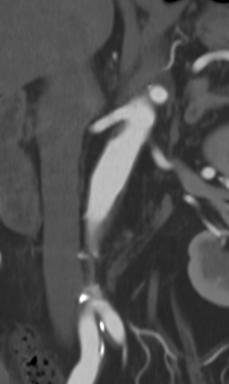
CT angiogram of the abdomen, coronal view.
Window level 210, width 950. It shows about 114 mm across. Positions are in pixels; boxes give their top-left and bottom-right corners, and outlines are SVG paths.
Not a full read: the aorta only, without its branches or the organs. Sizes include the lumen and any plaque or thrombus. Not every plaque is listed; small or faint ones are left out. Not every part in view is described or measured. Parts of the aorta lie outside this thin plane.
Findings:
Abdominal aorta outline M134 100H145L154 114L144 138L147 144L139 151L126 176L121 188L124 194L108 230L99 239H87L85 211L90 196L87 189L90 175L110 140L126 126L127 121L118 116L119 109Z: not aneurysmal, dissected or narrowed, only partly in this plane. Non-calcified wall material: outline M121 190L124 194L109 222L108 230L99 239H94L93 234L96 228Z.
Abdominal aorta outline M87 285L98 286L102 293L101 297L107 298L106 302L114 314L112 317L103 319L98 311H94L95 321L106 324H100L97 331L81 346L80 320L88 304L79 300L77 292L79 288Z: single lumen, without aneurysm or stenosis, cut off-center by this plane. Patent lumen: (x=88, y=326). Calcified plaque: (x=82, y=298); (x=101, y=324).
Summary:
No aneurysm, dissection or stenosis here. Atherosclerosis, with calcified and non-calcified wall material.